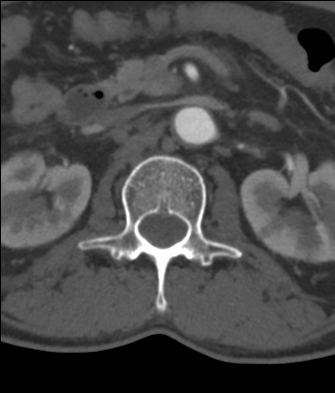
Axial CT angiogram image of the abdomen.
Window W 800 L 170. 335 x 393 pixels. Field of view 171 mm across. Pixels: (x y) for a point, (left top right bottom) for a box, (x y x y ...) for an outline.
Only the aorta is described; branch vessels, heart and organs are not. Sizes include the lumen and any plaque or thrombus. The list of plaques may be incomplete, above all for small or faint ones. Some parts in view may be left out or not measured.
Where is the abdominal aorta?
Outline (190 107 203 110 213 124 211 137 203 142 190 142 177 131 177 115).
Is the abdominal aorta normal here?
Not aneurysmal, dissected or narrowed.
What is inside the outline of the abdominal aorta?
Contrast-filled lumen: about 370 HU.
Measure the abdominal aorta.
Measuring 20 by 17 mm.